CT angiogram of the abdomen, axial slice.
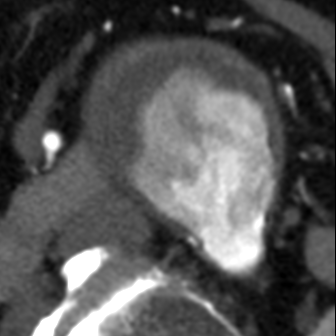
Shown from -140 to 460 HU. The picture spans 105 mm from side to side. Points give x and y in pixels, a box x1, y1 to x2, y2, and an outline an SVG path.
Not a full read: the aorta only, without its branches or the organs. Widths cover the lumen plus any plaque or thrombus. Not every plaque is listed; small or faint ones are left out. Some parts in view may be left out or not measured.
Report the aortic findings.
Abdominal aorta x1=90 y1=39 x2=286 y2=272: aneurysmal dilatation, short axis about 56 mm (oblique cut). Patent lumen: outline M178 74L192 84L208 82L214 91L247 95L262 110L275 183L264 209L262 253L249 270H223L185 223L159 210L135 184L140 168L156 164L143 160L145 107L161 92L174 89Z, on the left posterior side. Non-calcified wall material: (x=121, y=101), along the right anterior wall, about 30 HU.